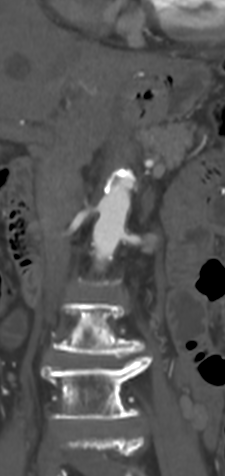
CT angiogram of the abdomen, coronal view.
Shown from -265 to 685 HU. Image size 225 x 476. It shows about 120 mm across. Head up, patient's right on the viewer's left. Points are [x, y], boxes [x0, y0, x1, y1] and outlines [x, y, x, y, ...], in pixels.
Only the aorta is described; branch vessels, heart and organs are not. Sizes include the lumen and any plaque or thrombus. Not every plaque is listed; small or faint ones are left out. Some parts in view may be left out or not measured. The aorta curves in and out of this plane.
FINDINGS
Abdominal aorta outline [118, 169, 128, 169, 134, 178, 134, 188, 128, 191, 130, 206, 125, 213, 123, 228, 127, 236, 117, 243, 111, 260, 98, 259, 96, 248, 91, 244, 96, 220, 96, 206, 100, 202, 98, 198, 105, 185, 104, 178]: single lumen, without aneurysm or stenosis, cut off-center by this plane. Calcified plaque: [121, 172].
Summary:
No aneurysm, dissection or stenosis here. Atherosclerosis, with aortic wall calcification.